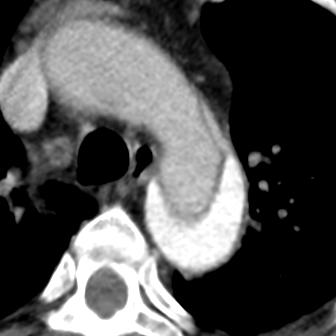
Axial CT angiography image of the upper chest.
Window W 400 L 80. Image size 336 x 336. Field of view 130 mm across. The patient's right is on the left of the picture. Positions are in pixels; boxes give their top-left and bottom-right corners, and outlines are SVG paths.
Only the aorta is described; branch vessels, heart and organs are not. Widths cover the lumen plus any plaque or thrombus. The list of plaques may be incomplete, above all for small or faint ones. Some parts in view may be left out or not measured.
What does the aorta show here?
Aortic arch outline M79 19H110L132 30L182 77L196 100L210 112L239 165L244 189L236 240L216 265L202 272L178 266L157 247L148 229L146 188L159 174L166 155L155 129L108 108L69 103L49 84L44 72L49 41L58 30Z: partly dissected, cut lengthwise, about 37 mm wide. True lumen: (x=171, y=111). False lumen: outline M229 154L239 165L244 189L243 212L236 240L230 251L206 270L196 272L178 266L157 247L148 229V183L156 179L161 197L178 219L191 216L198 220L209 211L211 201L219 190Z, near 270 HU. Non-calcified wall material: outline M101 19L121 23L130 32L126 34L116 27L101 25Z, about 70 HU.